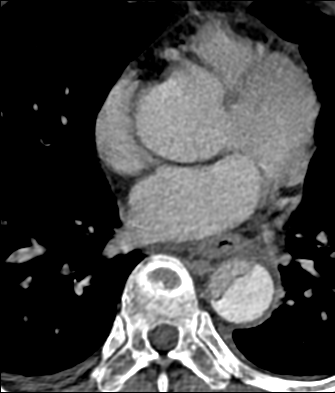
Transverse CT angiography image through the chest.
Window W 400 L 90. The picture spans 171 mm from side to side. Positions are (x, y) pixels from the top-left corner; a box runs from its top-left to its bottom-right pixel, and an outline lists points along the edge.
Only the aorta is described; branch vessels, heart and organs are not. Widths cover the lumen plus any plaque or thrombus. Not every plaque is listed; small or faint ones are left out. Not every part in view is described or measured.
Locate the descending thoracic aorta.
Outline (232, 259) (260, 265) (270, 276) (271, 298) (268, 305) (253, 320) (235, 323) (221, 316) (212, 307) (211, 276) (224, 263).
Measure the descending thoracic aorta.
About 32 mm across.
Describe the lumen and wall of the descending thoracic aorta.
True lumen: (238, 268), along the right anterior wall. False lumen: outline (255, 264) (263, 267) (270, 276) (271, 298) (269, 303) (253, 320) (240, 323) (229, 321) (212, 307) (212, 301) (217, 301) (227, 295) (233, 282), along the left posterior wall, near 210 HU.
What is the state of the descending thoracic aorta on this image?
Dissection, with two lumens.